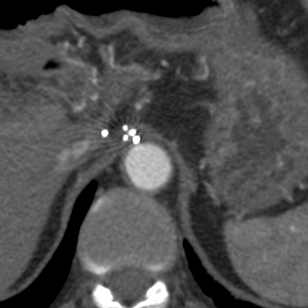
Axial CT angiography image of the aorta.
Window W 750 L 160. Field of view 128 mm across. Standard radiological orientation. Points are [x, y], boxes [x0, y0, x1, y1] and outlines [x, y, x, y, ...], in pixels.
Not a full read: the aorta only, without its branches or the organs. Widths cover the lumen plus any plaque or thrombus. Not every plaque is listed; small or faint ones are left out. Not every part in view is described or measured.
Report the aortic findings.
Aorta outline [142, 144, 157, 146, 165, 153, 170, 164, 166, 179, 153, 189, 138, 187, 125, 165, 130, 149]: normal, measuring 20 by 18 mm.